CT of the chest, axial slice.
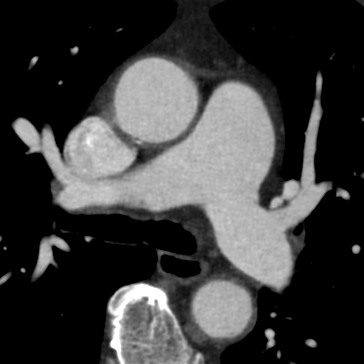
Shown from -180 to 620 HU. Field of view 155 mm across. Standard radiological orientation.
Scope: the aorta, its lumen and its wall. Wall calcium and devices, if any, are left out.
The image passes through the ascending aorta and descending thoracic aorta.
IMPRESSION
Arterial phase. The aortic blood measures about 380 HU. No aneurysm or dissection.